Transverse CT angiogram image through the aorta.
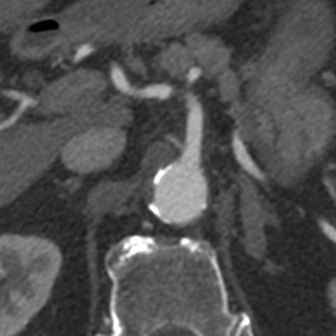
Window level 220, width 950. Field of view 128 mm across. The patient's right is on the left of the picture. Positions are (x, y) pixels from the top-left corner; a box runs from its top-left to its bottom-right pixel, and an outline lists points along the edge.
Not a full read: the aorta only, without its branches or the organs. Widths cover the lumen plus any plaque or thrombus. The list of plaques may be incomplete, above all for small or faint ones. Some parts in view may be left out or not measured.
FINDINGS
Aorta outline (177, 160) (192, 160) (195, 163) (203, 178) (206, 206) (188, 219) (165, 224) (149, 210) (147, 190) (156, 172): no aneurysm, dissection or stenosis, measuring 25 by 22 mm. Lumen: outline (182, 160) (192, 160) (203, 178) (204, 194) (201, 196) (205, 202) (192, 217) (170, 221) (160, 212) (155, 189), about 380 HU. Non-calcified plaque or thrombus: (151, 195), on the right side, near 60 HU. Calcified plaque: (155, 210), along the right posterior wall; (160, 174), on the right anterior side; (203, 205), along the left posterior wall.
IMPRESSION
No aneurysm, dissection or stenosis here. Atherosclerosis, with calcified and non-calcified wall material.